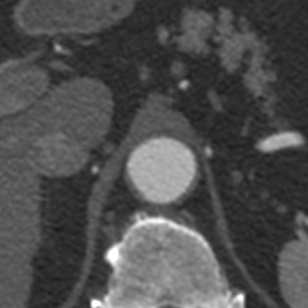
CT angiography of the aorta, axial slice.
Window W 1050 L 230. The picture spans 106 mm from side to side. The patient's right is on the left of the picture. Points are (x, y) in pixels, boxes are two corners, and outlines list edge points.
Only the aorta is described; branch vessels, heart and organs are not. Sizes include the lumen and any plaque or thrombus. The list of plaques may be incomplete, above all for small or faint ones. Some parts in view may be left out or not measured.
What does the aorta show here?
Aorta: (130, 139)-(193, 200)
- finding: single lumen, without aneurysm or stenosis
- size: about 21 mm across